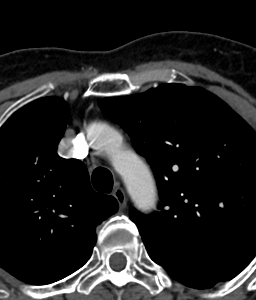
CT angiogram of the upper chest, axial slice.
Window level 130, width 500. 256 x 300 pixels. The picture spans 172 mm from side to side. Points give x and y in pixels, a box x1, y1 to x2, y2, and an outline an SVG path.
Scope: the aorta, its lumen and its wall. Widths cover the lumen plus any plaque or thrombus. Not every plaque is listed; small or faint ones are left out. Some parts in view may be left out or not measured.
Aorta:
Aortic arch outline M101 124H105L117 132L121 136V146L125 150L132 152L147 168L154 188L153 204L148 208L139 207L136 204L128 191L123 177L115 169L109 155L104 150L97 151L94 148V142Z: not aneurysmal, dissected or narrowed, cut lengthwise, about 17 mm wide. Contrast-filled lumen: about 240 HU.
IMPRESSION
No aneurysm, dissection or stenosis here.